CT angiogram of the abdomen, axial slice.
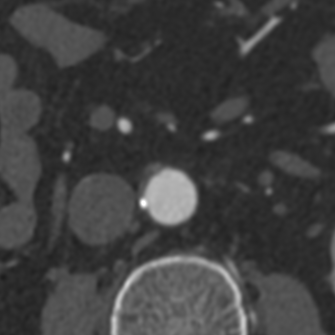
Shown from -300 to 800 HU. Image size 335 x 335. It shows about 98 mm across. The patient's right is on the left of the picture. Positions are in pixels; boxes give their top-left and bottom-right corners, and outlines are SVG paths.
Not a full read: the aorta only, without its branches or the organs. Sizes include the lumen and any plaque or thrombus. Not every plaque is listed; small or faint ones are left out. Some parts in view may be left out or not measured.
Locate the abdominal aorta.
x1=140 y1=170 x2=195 y2=224.
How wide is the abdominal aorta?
Diameter about 16 mm.
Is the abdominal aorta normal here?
No aneurysm, dissection or stenosis.
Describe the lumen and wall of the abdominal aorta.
Contrast-filled lumen: about 460 HU. Calcified plaque: (x=143, y=203), on the right side.